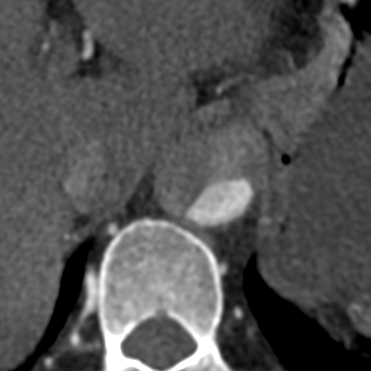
Axial CT angiogram image of the aorta.
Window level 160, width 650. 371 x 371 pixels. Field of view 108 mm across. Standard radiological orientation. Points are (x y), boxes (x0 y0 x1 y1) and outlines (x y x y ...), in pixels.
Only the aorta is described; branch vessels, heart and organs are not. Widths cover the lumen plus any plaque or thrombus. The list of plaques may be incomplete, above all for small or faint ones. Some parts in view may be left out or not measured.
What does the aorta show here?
Aorta: (160 134 253 228)
- finding: dissection
- size: about 28 mm across
- true lumen: outline (241 178 249 184 251 195 239 214 216 223 199 223 188 216 188 210 209 187), on the left posterior side, about 300 HU
- false lumen: (196 165), along the right anterior wall, about 70 HU